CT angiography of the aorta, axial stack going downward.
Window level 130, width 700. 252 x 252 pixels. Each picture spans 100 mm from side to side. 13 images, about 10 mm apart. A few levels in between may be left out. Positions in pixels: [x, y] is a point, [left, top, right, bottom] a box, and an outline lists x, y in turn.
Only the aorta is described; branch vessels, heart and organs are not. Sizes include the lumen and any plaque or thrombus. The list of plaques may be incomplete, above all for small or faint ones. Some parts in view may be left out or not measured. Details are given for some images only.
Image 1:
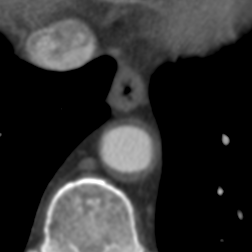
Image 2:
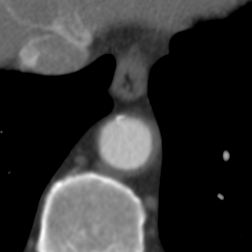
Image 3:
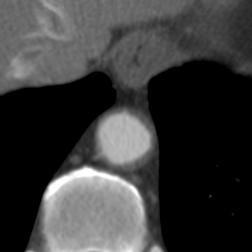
Image 1. Descending thoracic aorta [96, 120, 158, 180]: single lumen, without aneurysm or stenosis, about 25 mm across. Contrast-filled lumen: [127, 149]. Non-calcified wall material: [133, 175], around most of the circumference.
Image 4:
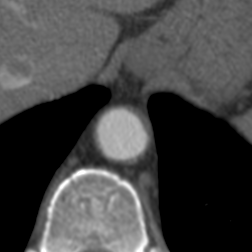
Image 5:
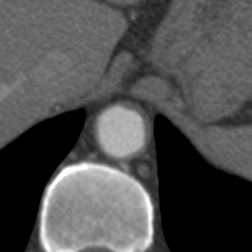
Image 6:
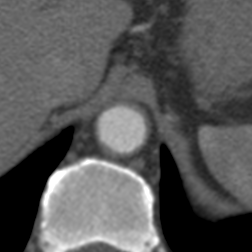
Image 6. Aorta [98, 103, 149, 156]: not aneurysmal, dissected or narrowed, measuring 23 by 19 mm. Contrast-filled lumen: [122, 129]. Non-calcified wall material: [109, 150], on the right posterior side; [133, 106], on the anterior side.
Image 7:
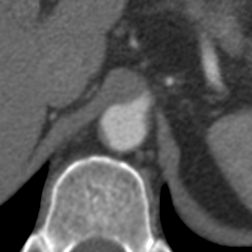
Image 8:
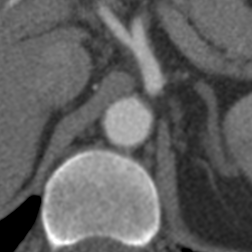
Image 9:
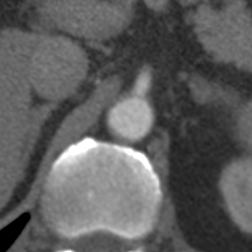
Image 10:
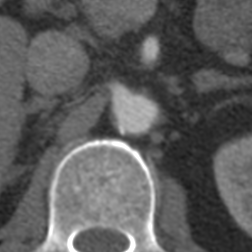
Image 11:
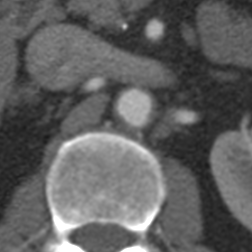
Image 11. Aorta [113, 88, 156, 129]: not aneurysmal, dissected or narrowed, 18 x 17 mm. Contrast-filled lumen: [134, 106]. Non-calcified wall material: [152, 115].
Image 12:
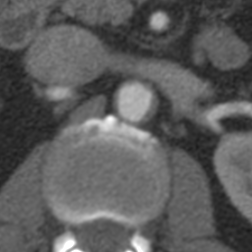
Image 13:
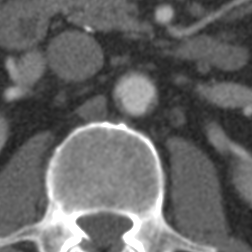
Image 12. Aorta [117, 80, 158, 121]: not aneurysmal, dissected or narrowed, about 17 mm across. Contrast-filled lumen: [134, 101]. Non-calcified wall material: [154, 102], on the left side.
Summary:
No aneurysm, dissection or stenosis on these images. Atherosclerosis, with non-calcified plaque or thrombus.